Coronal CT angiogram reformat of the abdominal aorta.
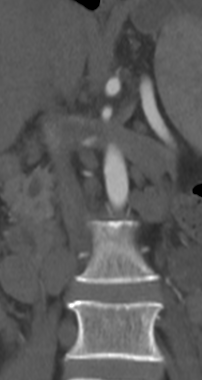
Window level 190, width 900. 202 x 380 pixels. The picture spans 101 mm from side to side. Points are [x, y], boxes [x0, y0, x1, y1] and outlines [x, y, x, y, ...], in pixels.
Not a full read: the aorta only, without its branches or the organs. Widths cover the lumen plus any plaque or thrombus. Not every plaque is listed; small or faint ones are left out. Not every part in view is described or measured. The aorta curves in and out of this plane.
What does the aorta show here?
Abdominal aorta outline [109, 151, 116, 152, 125, 171, 126, 193, 121, 205, 113, 203, 107, 189, 105, 166]: normal, greatest width here about 10 mm.